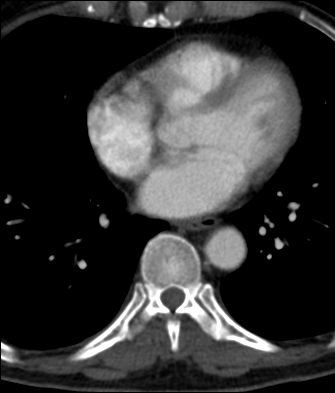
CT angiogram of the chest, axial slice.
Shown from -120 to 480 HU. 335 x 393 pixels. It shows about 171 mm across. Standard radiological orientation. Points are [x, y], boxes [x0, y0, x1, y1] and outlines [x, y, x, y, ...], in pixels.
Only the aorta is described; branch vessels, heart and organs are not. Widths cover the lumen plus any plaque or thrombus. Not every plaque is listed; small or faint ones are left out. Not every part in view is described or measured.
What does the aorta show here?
Descending thoracic aorta: outline [222, 229, 233, 229, 243, 240, 244, 256, 232, 268, 221, 268, 215, 265, 208, 259, 206, 253, 207, 244]
- finding: single lumen, without aneurysm or stenosis
- size: measuring 21 by 19 mm